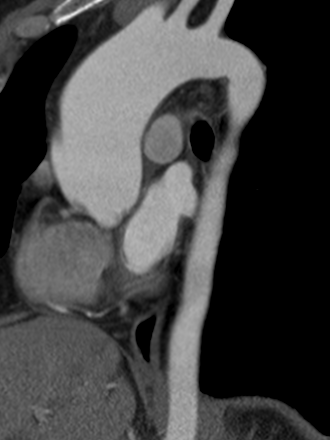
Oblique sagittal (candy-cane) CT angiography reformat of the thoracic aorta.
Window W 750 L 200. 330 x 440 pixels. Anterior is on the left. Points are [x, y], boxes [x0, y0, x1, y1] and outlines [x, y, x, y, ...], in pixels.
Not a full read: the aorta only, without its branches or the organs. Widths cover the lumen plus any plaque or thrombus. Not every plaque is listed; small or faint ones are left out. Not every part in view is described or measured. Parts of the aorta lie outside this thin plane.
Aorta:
Aorta from the ascending part to the arch outline [153, 4, 163, 6, 164, 20, 176, 9, 188, 12, 184, 21, 188, 30, 208, 20, 220, 24, 221, 76, 187, 79, 157, 104, 141, 132, 139, 183, 60, 183, 51, 151, 52, 140, 60, 136, 64, 88, 90, 54]: aneurysmal dilatation.
Aorta from the arch to the diaphragm [164, 40, 262, 439]: not aneurysmal, dissected or narrowed, only partly in this plane.
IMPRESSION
Aneurysm of the ascending aorta and aortic arch.